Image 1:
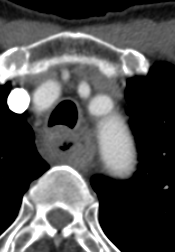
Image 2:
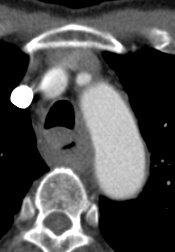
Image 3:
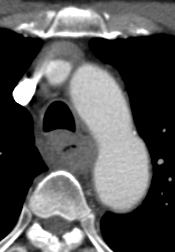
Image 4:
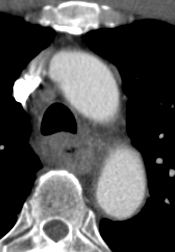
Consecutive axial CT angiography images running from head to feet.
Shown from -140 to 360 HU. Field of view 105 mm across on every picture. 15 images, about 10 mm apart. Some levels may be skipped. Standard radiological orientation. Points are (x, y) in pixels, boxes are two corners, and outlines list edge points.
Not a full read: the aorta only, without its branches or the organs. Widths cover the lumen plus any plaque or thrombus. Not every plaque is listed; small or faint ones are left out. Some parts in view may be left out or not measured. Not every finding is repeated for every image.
Image 4. Ascending aorta (60, 52)-(117, 121): single lumen, without aneurysm or stenosis, about 30 mm wide, cut at a slant. Descending thoracic aorta (97, 148)-(144, 217): no aneurysm, dissection or stenosis, short axis about 28 mm (oblique cut).
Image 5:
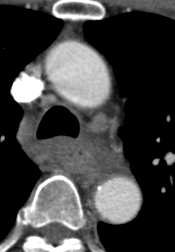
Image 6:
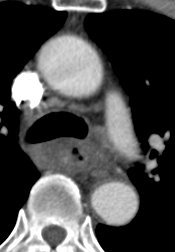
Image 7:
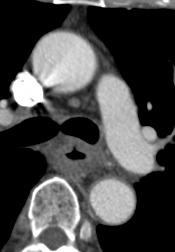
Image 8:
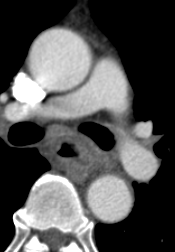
Image 5. Ascending aorta (46, 42)-(108, 106): single lumen, without aneurysm or stenosis, about 32 mm wide, cut at a slant. Descending thoracic aorta (95, 178)-(140, 222): not aneurysmal, dissected or narrowed, diameter about 27 mm. Calcified plaque: (99, 188), on the right anterior side.
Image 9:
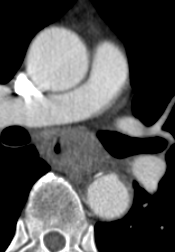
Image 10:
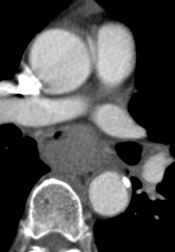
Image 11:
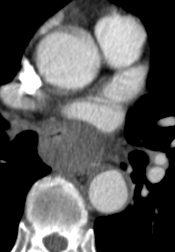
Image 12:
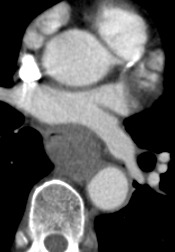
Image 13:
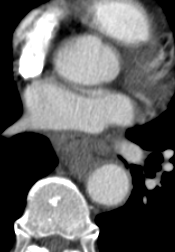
Image 10. Ascending aorta (30, 30)-(91, 93): borderline calibre; not dissected or narrowed, about 37 mm across. Descending thoracic aorta (89, 170)-(131, 214): no aneurysm, dissection or stenosis, diameter about 26 mm. Non-calcified wall material: (129, 191), on the left side. Calcified plaque: (126, 181), on the left anterior side.
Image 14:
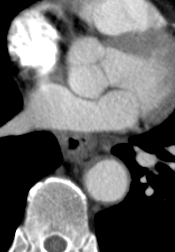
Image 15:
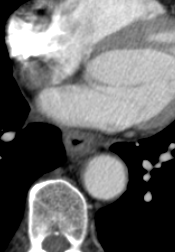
Image 15. Descending thoracic aorta (85, 156)-(124, 198): no aneurysm, dissection or stenosis, measuring 26 by 24 mm.
Summary:
Borderline calibre of the ascending aorta, seen from images 7 to 11. No dissection or stenosis on these images. Atherosclerosis, with calcified plaque and non-calcified plaque or thrombus.